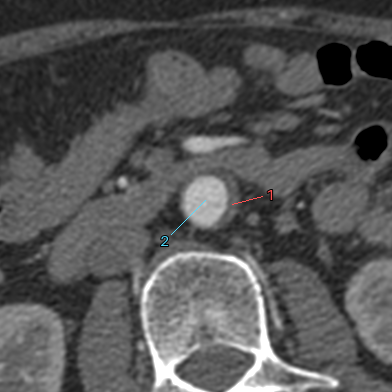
Transverse CT angiography image through the abdomen.
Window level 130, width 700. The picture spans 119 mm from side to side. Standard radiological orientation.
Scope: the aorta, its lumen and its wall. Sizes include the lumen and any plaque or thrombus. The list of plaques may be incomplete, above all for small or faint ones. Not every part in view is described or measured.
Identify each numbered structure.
1. Non-calcified plaque or thrombus in the abdominal aorta.
2. Contrast-filled lumen of the abdominal aorta.
No aneurysm, dissection or stenosis here. Atherosclerosis, with non-calcified plaque or thrombus.